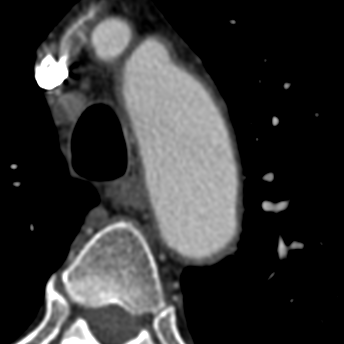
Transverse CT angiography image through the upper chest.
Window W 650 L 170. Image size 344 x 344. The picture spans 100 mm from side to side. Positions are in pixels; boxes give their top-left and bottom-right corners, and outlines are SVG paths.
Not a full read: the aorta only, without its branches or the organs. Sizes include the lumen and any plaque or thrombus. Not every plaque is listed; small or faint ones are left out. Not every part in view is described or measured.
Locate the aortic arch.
x1=125 y1=40 x2=237 y2=256.
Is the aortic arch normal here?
Single lumen, without aneurysm or stenosis.
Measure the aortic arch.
Seen along its length, about 26 mm in width.
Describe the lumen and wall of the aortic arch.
Lumen: about 280 HU.